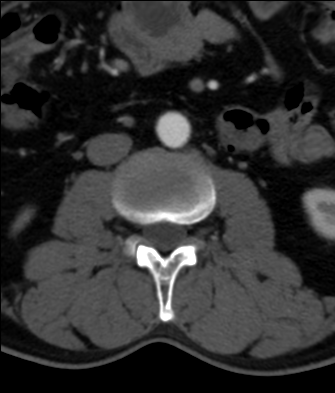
Transverse CT angiography image through the abdomen.
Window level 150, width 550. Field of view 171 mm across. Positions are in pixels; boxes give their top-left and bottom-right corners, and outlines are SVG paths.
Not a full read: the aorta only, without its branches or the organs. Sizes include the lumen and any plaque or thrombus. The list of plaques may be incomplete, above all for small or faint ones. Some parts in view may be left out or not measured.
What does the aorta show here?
Abdominal aorta: x1=159 y1=114 x2=188 y2=146
- finding: no aneurysm, dissection or stenosis
- size: 17 x 15 mm